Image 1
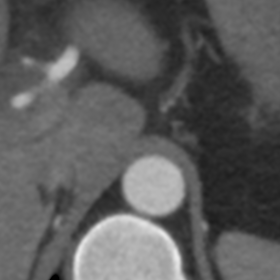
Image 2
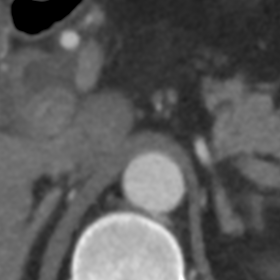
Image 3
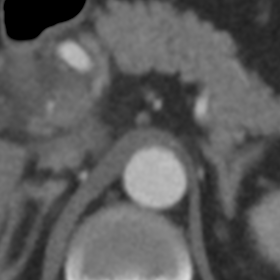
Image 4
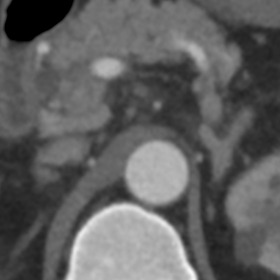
Consecutive axial CT angiogram images running from head to feet.
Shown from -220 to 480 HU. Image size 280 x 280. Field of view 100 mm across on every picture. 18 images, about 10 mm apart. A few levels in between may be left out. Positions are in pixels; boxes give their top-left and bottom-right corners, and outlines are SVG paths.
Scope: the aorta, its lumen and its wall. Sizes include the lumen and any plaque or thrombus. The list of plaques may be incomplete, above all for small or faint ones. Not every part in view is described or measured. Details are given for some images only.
Image 4. Aorta outline M152 142L170 146L185 161L183 188L166 201L139 197L126 176L133 154Z: unremarkable, measuring 21 by 21 mm.
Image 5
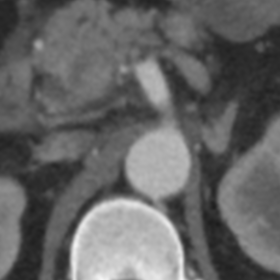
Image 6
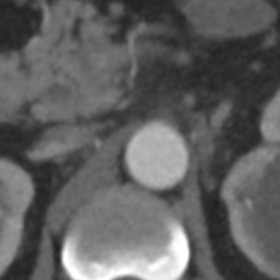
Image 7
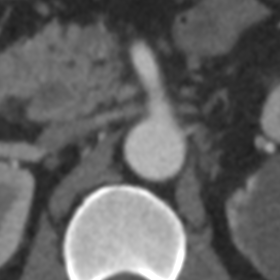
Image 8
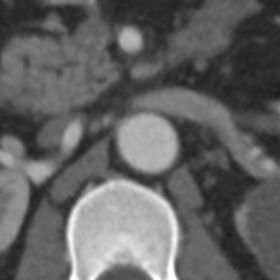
Image 8. Abdominal aorta outline M139 116L158 117L174 135L172 159L157 169L137 167L122 152L120 129L130 119Z: unremarkable, 21 x 19 mm.
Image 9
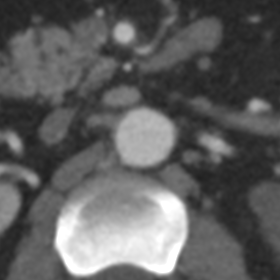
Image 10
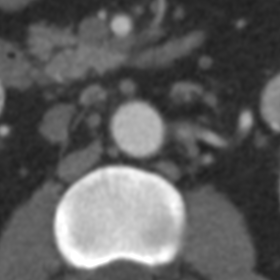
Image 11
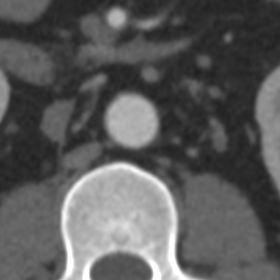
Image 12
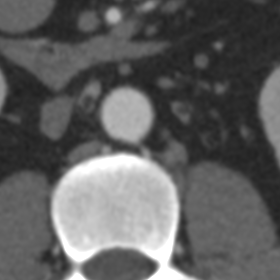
Image 12. Abdominal aorta outline M115 91H132L146 101L149 122L136 139L111 133L103 121V107Z: normal, 18 x 17 mm.
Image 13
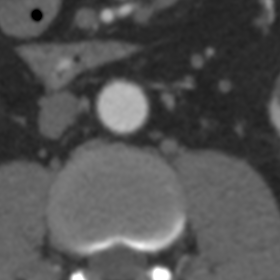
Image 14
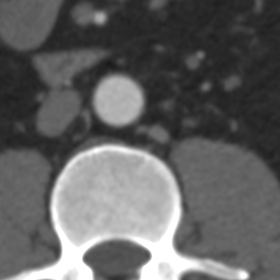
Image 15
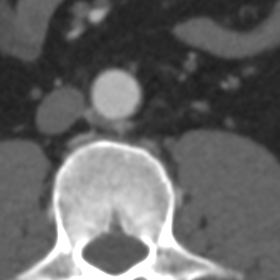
Image 13. Abdominal aorta outline M115 84L133 87L144 99V116L130 130L109 126L100 111L103 92Z: normal, measuring 17 by 16 mm.
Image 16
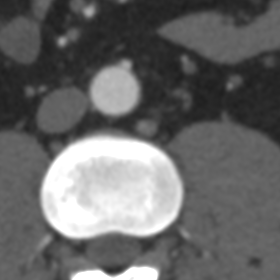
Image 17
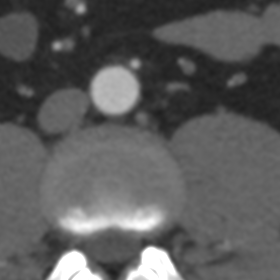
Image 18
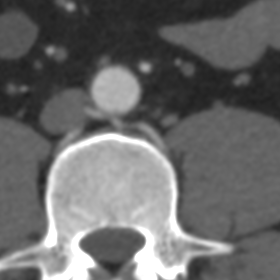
Image 16. Abdominal aorta outline M107 69H125L134 80L136 98L125 111L108 113L92 99V86Z: unremarkable, 16 x 16 mm.
Impression:
Normal aorta on these images.